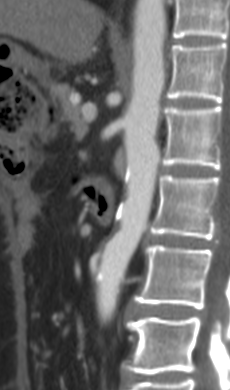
CT angiography of the abdomen, sagittal view.
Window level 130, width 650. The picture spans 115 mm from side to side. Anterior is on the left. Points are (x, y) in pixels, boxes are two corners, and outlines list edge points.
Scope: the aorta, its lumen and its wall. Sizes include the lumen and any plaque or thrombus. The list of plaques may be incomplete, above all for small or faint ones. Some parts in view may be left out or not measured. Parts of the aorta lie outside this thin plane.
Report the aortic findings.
Aorta from the descending thoracic part to the abdominal part outline (139, 0) (163, 0) (161, 56) (164, 82) (155, 140) (159, 161) (147, 226) (117, 288) (117, 304) (110, 317) (103, 317) (98, 309) (97, 255) (98, 248) (105, 244) (114, 229) (115, 211) (125, 182) (126, 148) (122, 124) (128, 85) (133, 81) (135, 11): not aneurysmal, dissected or narrowed, up to about 18 mm wide on this picture. Non-calcified wall material: (117, 227); (124, 190); (128, 96). Wall calcification: (119, 214); (128, 174).